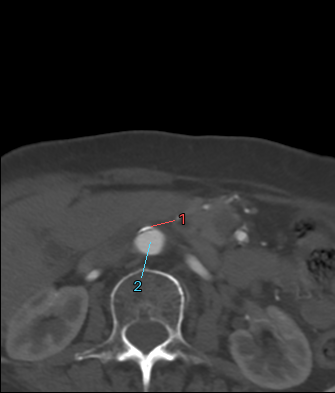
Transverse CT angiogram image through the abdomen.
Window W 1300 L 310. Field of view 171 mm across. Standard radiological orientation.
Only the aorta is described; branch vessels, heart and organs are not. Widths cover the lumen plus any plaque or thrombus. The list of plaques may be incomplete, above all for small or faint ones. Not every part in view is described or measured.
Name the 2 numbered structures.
1. Calcified plaque in the abdominal aorta.
2. Patent lumen of the abdominal aorta.
No aneurysm, dissection or stenosis here. Atherosclerosis, with aortic wall calcification.